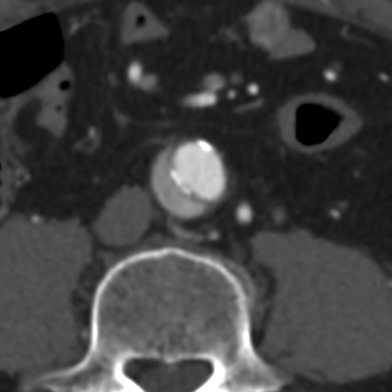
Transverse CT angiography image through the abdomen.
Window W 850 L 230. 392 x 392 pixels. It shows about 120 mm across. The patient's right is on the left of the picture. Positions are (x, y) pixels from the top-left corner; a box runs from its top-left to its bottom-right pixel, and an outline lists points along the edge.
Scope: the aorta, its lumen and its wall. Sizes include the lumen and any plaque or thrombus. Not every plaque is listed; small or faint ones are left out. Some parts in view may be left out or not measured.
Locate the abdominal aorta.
Outline (194, 137) (204, 137) (218, 148) (225, 188) (196, 215) (178, 215) (158, 199) (154, 172) (165, 153).
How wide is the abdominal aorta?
24 x 21 mm.
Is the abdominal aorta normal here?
Dissection.
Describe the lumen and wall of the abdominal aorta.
True lumen: near 470 HU. False lumen: (166, 201), on the right posterior side, near 250 HU.